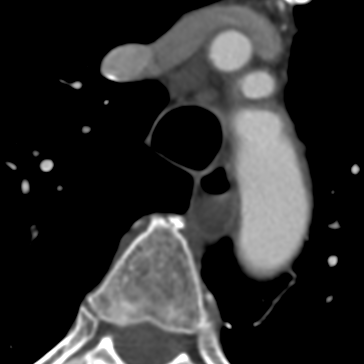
Transverse CT angiogram image through the upper chest.
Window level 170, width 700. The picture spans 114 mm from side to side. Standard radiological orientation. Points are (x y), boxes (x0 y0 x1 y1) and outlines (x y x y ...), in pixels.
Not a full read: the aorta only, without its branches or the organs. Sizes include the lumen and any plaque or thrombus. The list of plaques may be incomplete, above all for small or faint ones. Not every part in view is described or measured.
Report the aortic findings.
Aortic arch: (237 112 305 266)
- finding: single lumen, without aneurysm or stenosis
- size: seen along its length, about 19 mm in width